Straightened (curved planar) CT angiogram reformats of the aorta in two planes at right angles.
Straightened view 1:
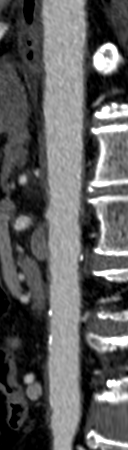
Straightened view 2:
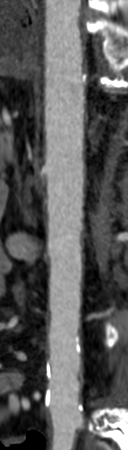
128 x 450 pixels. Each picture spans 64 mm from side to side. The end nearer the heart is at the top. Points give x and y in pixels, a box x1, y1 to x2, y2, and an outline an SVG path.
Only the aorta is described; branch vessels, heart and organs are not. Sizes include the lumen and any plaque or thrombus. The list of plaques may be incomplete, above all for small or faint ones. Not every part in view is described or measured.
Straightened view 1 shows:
Aorta from the descending thoracic part to the abdominal part x1=42 y1=0 x2=84 y2=449: no aneurysm, dissection or stenosis, up to about 20 mm wide on this picture. Calcified plaque: (x=50, y=312); (x=50, y=340).
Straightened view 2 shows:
Aorta from the descending thoracic part to the abdominal part x1=45 y1=0 x2=85 y2=449: single lumen, without aneurysm or stenosis, greatest width here about 18 mm. Non-calcified plaque or thrombus: (x=79, y=24). Calcified plaque: (x=47, y=400); (x=48, y=369); (x=78, y=348).
Impression:
No aneurysm, dissection or stenosis here. Atherosclerosis, with calcified and non-calcified wall material.